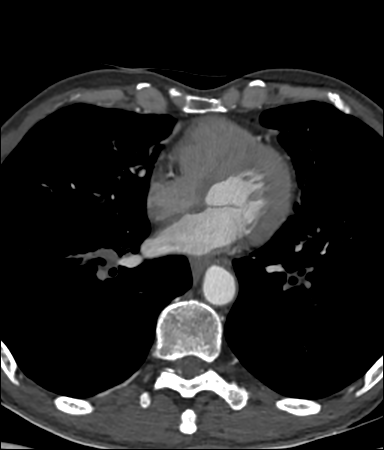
Axial CT angiography image of the chest.
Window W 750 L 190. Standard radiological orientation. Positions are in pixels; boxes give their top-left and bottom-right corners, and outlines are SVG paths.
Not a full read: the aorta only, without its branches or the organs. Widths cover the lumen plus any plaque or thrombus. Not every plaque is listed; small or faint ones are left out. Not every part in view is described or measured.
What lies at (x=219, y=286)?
Lumen of the descending thoracic aorta.
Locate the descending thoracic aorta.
Outline M213 266L223 269L233 279V293L231 298L225 302L213 303L207 299L204 293L206 274Z.
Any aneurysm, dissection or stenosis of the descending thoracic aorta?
Single lumen, without aneurysm or stenosis.
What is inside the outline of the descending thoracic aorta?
Lumen: near 390 HU.